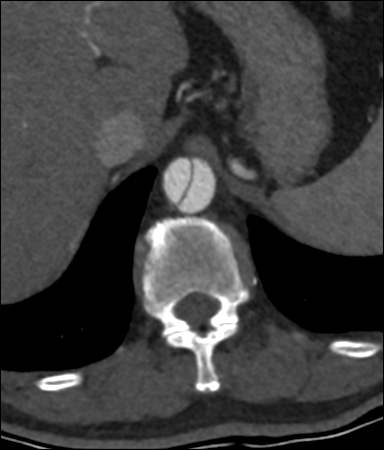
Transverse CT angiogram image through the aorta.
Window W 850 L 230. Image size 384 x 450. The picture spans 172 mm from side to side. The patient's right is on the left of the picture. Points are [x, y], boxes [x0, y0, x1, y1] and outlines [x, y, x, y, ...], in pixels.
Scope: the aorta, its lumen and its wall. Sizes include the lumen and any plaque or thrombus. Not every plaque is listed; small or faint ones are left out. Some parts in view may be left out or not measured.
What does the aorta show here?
Aorta: [164, 158, 215, 213]
- finding: dissection, with two lumens
- size: measuring 26 by 23 mm
- true lumen: [178, 177], on the right anterior side
- false lumen: [200, 192], on the left posterior side, about 400 HU